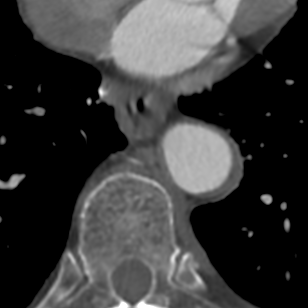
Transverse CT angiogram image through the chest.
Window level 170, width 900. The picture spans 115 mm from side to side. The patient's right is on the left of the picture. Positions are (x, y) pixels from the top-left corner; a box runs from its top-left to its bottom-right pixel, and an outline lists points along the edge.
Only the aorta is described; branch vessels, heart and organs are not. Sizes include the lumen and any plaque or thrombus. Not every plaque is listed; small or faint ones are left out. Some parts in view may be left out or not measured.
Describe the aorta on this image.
Descending aorta: (162, 122)-(238, 193)
- finding: no aneurysm, dissection or stenosis
- size: about 28 mm across
- non-calcified plaque or thrombus: (234, 172), on the left posterior side, about 20 HU